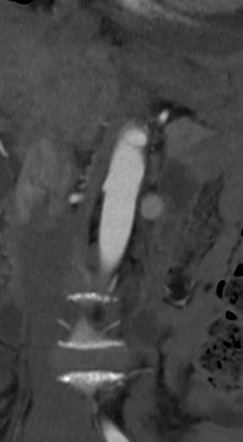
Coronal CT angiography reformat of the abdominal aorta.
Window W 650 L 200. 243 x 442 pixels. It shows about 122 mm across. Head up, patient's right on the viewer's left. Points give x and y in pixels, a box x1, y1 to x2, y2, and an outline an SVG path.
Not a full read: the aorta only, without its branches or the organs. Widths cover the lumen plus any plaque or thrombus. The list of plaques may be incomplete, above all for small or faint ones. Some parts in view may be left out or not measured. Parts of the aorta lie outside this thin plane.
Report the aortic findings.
Aorta from the diaphragm to the abdominal part: outline M129 132L141 133L144 136V142L133 146L142 164V172L133 199L131 221L124 246L113 264H107L103 259L100 244L102 216L107 194L105 183L114 164L115 151L120 147V142L128 141L124 139Z
- finding: unremarkable
- size: cut off-center by this plane